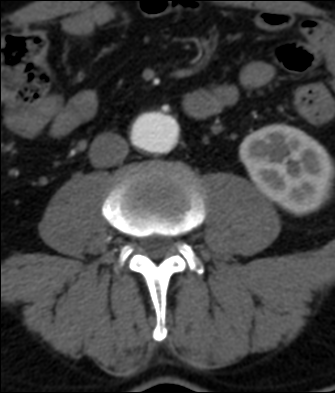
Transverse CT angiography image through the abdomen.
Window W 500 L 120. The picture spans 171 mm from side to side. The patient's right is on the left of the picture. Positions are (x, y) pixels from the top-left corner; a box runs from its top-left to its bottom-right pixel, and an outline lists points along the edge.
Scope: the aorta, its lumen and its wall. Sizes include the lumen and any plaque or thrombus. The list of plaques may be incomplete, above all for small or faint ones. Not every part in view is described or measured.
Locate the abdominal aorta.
Outline (147, 113) (162, 113) (175, 120) (177, 142) (168, 151) (148, 151) (137, 146) (131, 140) (132, 126) (136, 119).
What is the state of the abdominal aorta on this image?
Not aneurysmal, dissected or narrowed.
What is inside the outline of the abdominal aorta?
Patent lumen: near 250 HU.
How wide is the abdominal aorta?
25 x 20 mm.